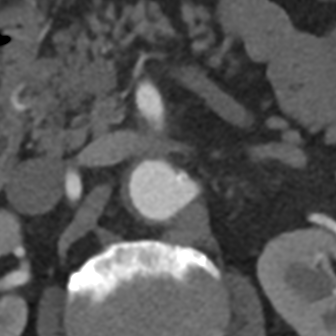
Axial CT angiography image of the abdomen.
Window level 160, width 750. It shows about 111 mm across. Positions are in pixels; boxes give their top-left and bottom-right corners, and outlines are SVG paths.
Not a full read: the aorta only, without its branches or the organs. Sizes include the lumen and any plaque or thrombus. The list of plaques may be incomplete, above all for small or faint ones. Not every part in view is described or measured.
FINDINGS
Abdominal aorta x1=130 y1=163 x2=194 y2=219: single lumen, without aneurysm or stenosis, measuring 21 by 18 mm. Contrast-filled lumen: about 310 HU.
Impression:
No aneurysm, dissection or stenosis here.